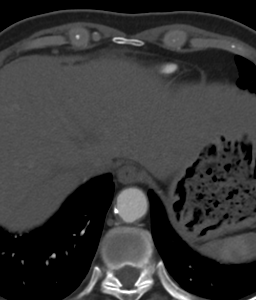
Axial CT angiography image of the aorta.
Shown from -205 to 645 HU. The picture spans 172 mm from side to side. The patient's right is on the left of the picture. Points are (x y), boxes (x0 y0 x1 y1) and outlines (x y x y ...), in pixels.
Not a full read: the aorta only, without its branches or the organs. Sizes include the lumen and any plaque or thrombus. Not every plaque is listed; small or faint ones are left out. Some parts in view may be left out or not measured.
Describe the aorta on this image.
Aorta: (114 188 146 221)
- finding: not aneurysmal, dissected or narrowed
- size: diameter about 22 mm
- wall calcification: (116 211), on the right side